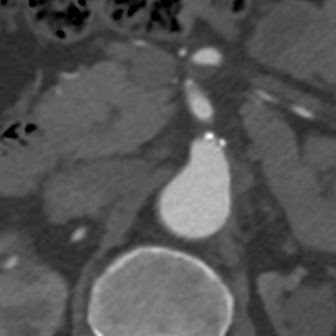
CT angiogram of the abdomen, axial slice.
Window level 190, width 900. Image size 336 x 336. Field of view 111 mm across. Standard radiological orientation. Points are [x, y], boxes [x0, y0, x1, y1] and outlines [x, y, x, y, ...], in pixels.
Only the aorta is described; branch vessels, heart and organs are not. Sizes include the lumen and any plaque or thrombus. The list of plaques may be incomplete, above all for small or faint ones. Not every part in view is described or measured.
Aorta:
Abdominal aorta [160, 156, 230, 236]: single lumen, without aneurysm or stenosis, short axis about 22 mm (oblique cut).
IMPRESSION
No aneurysm, dissection or stenosis here.